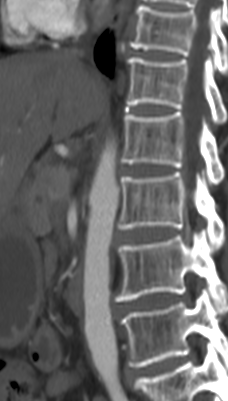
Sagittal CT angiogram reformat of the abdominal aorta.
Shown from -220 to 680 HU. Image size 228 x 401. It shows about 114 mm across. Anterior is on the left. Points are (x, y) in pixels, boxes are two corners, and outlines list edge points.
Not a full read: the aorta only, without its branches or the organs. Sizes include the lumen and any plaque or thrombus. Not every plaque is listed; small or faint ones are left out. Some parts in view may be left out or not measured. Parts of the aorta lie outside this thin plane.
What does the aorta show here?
Abdominal aorta (80, 149)-(117, 379): single lumen, without aneurysm or stenosis, greatest width here about 14 mm. Non-calcified wall material: (82, 306); outline (108, 247) (112, 248) (114, 259) (112, 283) (109, 282).